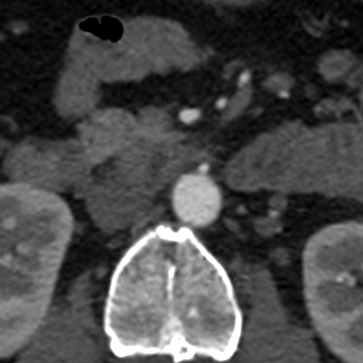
Transverse CT angiography image through the abdomen.
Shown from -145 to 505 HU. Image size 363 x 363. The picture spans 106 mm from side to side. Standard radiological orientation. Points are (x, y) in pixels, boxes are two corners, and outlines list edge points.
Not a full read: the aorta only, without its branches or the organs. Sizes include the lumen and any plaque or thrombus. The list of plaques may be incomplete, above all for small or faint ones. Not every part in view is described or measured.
Aorta:
Abdominal aorta (173, 175)-(221, 224): single lumen, without aneurysm or stenosis, about 15 mm across.
IMPRESSION
No aneurysm, dissection or stenosis here.